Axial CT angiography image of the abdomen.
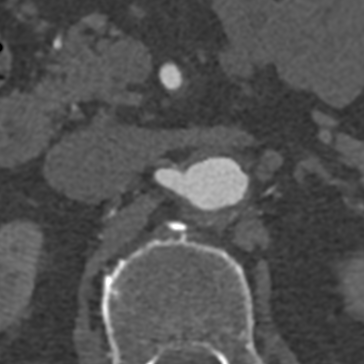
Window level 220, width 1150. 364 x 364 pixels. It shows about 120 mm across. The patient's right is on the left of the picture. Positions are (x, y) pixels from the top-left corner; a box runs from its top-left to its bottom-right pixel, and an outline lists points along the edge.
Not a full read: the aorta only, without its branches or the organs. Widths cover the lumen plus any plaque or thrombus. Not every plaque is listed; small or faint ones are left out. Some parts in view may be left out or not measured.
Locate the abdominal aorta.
(174, 153)-(247, 223).
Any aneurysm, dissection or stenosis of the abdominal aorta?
Not aneurysmal, dissected or narrowed.
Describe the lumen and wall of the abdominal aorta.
Contrast-filled lumen: outline (207, 159) (230, 159) (239, 166) (247, 178) (247, 186) (238, 201) (202, 209) (174, 190) (178, 173) (185, 173), about 440 HU. Non-calcified wall material: (215, 216), along the posterior wall.
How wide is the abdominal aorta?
Measuring 24 by 23 mm.